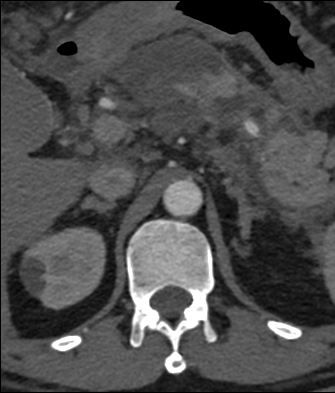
Axial CT angiography image of the aorta.
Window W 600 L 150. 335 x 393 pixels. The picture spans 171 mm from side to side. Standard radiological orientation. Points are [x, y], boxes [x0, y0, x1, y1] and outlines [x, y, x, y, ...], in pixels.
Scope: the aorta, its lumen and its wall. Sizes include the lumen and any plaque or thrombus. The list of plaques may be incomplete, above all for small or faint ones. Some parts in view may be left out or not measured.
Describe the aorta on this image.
[{"segment": "aorta", "location": "[164, 181, 201, 214]", "finding": "normal", "size": "about 18 mm across"}]